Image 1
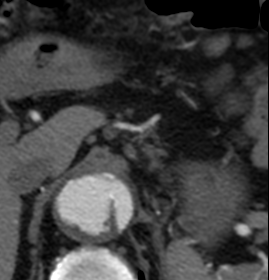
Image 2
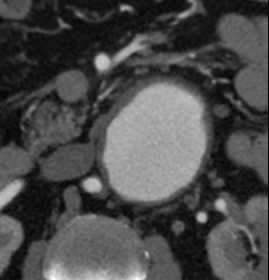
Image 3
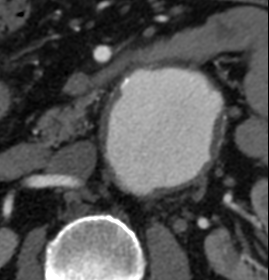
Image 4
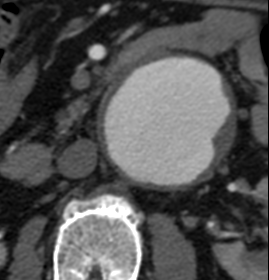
Consecutive axial CT angiogram images running from head to feet.
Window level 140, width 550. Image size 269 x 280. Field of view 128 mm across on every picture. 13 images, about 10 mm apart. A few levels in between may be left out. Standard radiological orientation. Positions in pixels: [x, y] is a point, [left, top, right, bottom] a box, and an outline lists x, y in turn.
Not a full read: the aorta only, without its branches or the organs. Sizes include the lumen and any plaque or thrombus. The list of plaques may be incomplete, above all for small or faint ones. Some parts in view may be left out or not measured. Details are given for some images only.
Image 1. Aorta [57, 174, 131, 233]: dissected, with a true and a false lumen, measuring 36 by 28 mm. True lumen: [95, 210]. False lumen: [119, 188], on the left anterior side; [123, 211], on the left side.
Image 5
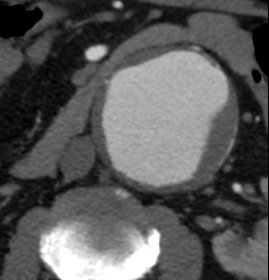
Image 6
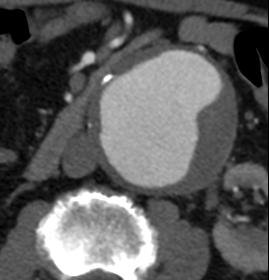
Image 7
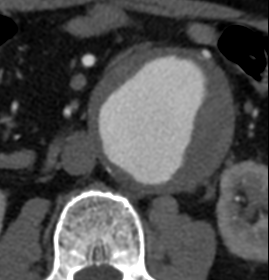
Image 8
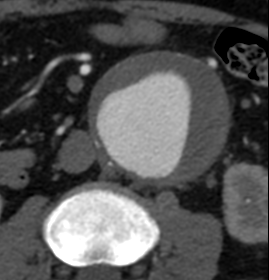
Image 5. Abdominal aorta [93, 46, 235, 191]: aneurysmal dilatation, diameter about 68 mm. Contrast-filled lumen: [159, 115]. Non-calcified wall material: [99, 136], on the right side; [220, 136], on the left posterior side.
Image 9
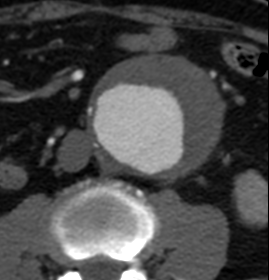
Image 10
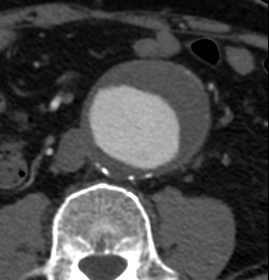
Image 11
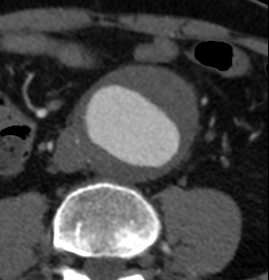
Image 11. Abdominal aorta [76, 65, 202, 177]: aneurysmal dilatation, diameter about 57 mm. Contrast-filled lumen: [132, 124]. Non-calcified wall material: [167, 91], nearly circumferential.
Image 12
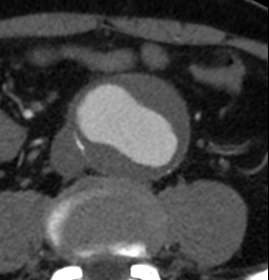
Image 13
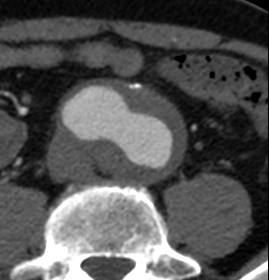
Image 13. Abdominal aorta [55, 81, 187, 185]: aneurysmal, about 46 mm wide, cut at a slant. Contrast-filled lumen: [101, 115]. Non-calcified wall material: [110, 159].
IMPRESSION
Aneurysm of the abdominal aorta, seen from images 2 to 13, widest on image 6 (short axis about 69 mm). Dissection of the aorta, seen on image 1, widest on image 1 (short axis about 28 mm). Non-calcified plaque or thrombus.